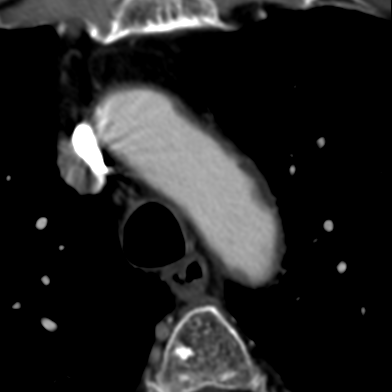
Transverse CT angiography image through the upper chest.
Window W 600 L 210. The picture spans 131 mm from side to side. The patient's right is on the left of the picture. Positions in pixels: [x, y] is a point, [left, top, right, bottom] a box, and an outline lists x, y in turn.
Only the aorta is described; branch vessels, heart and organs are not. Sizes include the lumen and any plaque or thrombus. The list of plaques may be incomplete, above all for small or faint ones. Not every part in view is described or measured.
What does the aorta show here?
Aortic arch outline [123, 85, 154, 85, 190, 105, 205, 118, 211, 130, 259, 174, 275, 216, 287, 236, 287, 260, 271, 280, 263, 284, 242, 284, 234, 280, 210, 254, 182, 214, 126, 170, 98, 142, 94, 134, 94, 112, 111, 91]: single lumen, without dissection or stenosis; this cut does not show the true width, seen along its length, about 30 mm in width. Lumen: outline [129, 89, 150, 89, 164, 95, 178, 115, 208, 135, 251, 180, 255, 198, 269, 210, 275, 226, 271, 264, 263, 278, 250, 278, 242, 270, 228, 266, 180, 204, 150, 184, 106, 142, 96, 138, 94, 112, 104, 112, 100, 106, 109, 95], near 300 HU. Non-calcified wall material: [192, 115]; [258, 186]; [280, 251].